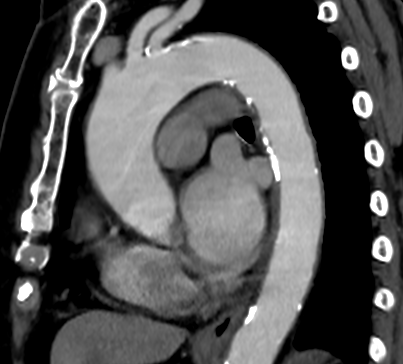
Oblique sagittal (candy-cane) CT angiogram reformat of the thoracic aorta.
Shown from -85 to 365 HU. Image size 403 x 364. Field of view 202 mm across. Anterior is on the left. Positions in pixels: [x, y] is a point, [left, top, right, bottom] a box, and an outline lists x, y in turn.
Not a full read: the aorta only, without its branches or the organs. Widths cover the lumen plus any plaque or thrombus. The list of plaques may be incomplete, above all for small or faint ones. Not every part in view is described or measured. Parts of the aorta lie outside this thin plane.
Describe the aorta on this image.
Aorta from the ascending part to the diaphragm: outline [192, 36, 230, 36, 268, 56, 293, 84, 314, 139, 324, 201, 317, 265, 271, 363, 223, 363, 231, 336, 257, 300, 280, 224, 273, 169, 258, 118, 243, 94, 217, 80, 183, 95, 156, 127, 156, 165, 89, 164, 89, 117, 104, 73, 148, 46, 164, 48]
- finding: no dissection or stenosis seen; the true width is hard to judge on this cut
- size: greatest width here about 34 mm
- non-calcified plaque or thrombus: [277, 189]
- calcified plaque: [147, 51]; [167, 49]; [231, 82]; [249, 100]; [252, 311]; [275, 167]